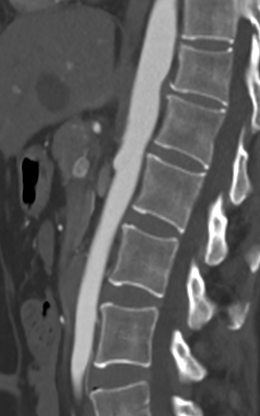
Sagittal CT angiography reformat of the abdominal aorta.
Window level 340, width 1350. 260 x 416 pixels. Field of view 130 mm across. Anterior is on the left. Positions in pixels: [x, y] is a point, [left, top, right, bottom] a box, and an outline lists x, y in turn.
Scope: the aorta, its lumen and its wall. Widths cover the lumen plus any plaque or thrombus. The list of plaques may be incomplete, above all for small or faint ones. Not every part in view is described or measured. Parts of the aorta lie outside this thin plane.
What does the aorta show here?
Aorta from the descending thoracic part to the abdominal part outline [156, 0, 175, 0, 173, 54, 169, 70, 159, 88, 157, 117, 142, 153, 133, 193, 116, 226, 108, 248, 96, 302, 96, 320, 87, 372, 86, 374, 72, 374, 76, 306, 81, 280, 115, 176, 113, 160, 122, 146, 132, 88, 148, 22]: unremarkable, up to about 16 mm wide on this picture.